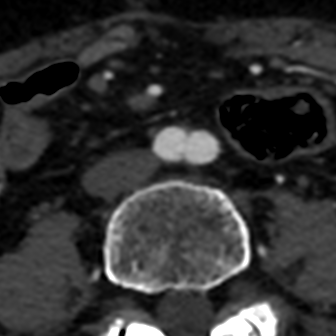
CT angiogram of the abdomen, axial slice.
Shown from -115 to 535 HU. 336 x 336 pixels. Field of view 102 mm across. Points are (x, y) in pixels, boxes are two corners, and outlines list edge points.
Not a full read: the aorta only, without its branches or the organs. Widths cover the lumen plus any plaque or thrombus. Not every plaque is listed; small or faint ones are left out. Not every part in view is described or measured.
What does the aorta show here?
Abdominal aorta (154, 129)-(217, 163): no aneurysm, dissection or stenosis, at or near the bifurcation, short axis about 10 mm.